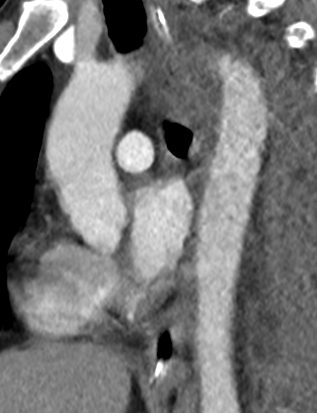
CT angiogram, oblique sagittal view along the aortic arch.
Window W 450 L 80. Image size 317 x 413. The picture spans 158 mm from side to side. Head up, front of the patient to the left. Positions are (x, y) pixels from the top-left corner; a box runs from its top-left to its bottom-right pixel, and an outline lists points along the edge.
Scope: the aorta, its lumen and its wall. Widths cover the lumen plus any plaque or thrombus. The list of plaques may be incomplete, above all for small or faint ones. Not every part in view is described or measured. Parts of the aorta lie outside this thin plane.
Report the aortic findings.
Ascending aorta (46, 45)-(140, 207): not aneurysmal, dissected or narrowed, greatest width here about 33 mm.
Aorta from the descending thoracic part to the diaphragm outline (218, 54) (230, 55) (252, 68) (266, 111) (272, 113) (266, 120) (263, 148) (258, 150) (260, 165) (231, 290) (228, 358) (238, 412) (202, 412) (195, 339) (199, 295) (193, 268) (198, 217) (211, 156) (219, 141) (216, 128) (223, 97) (218, 57) (213, 56): not aneurysmal, dissected or narrowed, greatest width here about 24 mm.